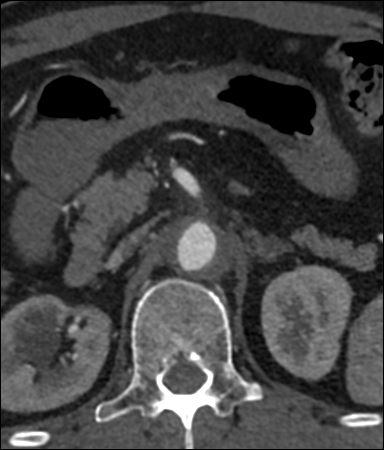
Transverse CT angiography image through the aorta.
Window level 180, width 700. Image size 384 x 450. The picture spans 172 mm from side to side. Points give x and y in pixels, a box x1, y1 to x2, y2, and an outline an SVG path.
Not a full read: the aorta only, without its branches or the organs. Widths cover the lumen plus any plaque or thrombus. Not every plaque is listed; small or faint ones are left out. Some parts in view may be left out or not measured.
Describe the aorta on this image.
Aorta x1=162 y1=215 x2=233 y2=275: non-enhancing wall thickening beside a narrowed lumen, 33 x 27 mm. Contrast-filled lumen: (x=197, y=246), 40% of the cross-section. Wall thickening: (x=224, y=241), around most of the circumference, about 50 HU.